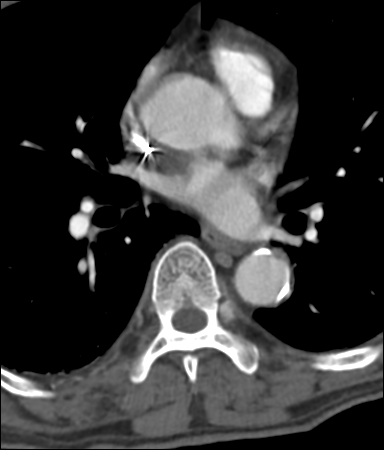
Axial CT angiogram image of the chest.
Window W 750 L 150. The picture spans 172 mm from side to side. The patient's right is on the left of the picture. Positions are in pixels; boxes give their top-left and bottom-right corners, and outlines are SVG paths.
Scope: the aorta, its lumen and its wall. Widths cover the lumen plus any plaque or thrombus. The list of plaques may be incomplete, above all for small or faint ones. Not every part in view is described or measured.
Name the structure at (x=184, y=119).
Lumen of the proximal ascending aorta.
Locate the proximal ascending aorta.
x1=141 y1=77 x2=237 y2=150.
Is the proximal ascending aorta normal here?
No dissection or stenosis seen; the true width is hard to judge on this cut.
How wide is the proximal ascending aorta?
Short axis about 32 mm (oblique cut).
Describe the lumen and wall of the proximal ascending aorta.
Lumen: about 290 HU.
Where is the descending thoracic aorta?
x1=236 y1=248 x2=293 y2=303.
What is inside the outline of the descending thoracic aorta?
Lumen: outline M260 255H272L287 266L285 280L278 287L275 299L266 303L245 299L236 286V274L243 261L247 257Z, near 290 HU. Non-calcified plaque or thrombus: (x=277, y=255), on the left anterior side, about 120 HU. Wall calcification: (x=264, y=251), on the anterior side; (x=284, y=291), along the left posterior wall.
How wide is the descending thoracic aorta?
Measuring 26 by 25 mm.
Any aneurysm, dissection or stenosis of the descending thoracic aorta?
Not aneurysmal, dissected or narrowed.